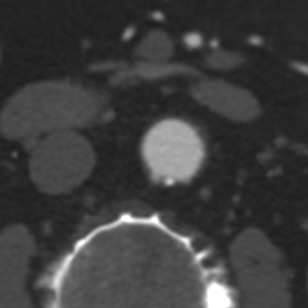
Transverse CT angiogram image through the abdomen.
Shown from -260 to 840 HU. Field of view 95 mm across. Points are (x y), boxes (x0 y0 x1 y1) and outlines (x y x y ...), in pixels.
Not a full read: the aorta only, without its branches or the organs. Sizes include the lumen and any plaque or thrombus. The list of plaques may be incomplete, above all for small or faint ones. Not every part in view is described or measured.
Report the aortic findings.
Abdominal aorta outline (162 119 180 119 193 125 204 143 202 165 187 182 165 185 153 180 140 154 143 136): not aneurysmal, dissected or narrowed, diameter about 20 mm. Calcified plaque: (169 181), on the posterior side.